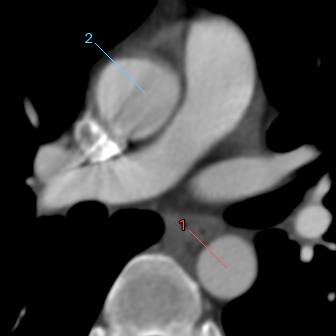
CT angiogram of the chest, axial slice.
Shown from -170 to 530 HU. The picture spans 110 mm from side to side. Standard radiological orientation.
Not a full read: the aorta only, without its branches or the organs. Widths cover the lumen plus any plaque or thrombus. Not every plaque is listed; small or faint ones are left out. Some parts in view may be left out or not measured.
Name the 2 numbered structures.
1. Patent lumen of the descending thoracic aorta.
2. Patent lumen of the ascending aorta.
Normal aorta here.